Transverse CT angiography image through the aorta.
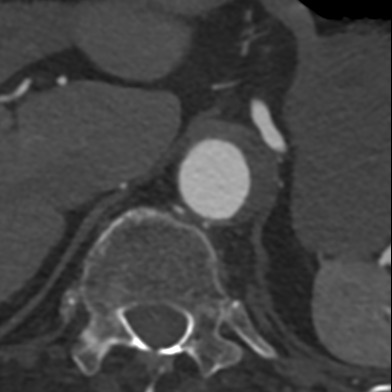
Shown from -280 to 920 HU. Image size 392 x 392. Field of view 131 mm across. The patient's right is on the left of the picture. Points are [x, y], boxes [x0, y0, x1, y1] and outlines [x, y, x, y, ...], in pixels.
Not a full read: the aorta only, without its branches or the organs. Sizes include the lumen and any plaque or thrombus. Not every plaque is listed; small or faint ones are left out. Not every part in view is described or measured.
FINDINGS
Aorta outline [207, 128, 242, 134, 258, 144, 271, 159, 269, 198, 246, 219, 203, 219, 183, 201, 179, 191, 179, 166]: mildly dilated, diameter about 31 mm. Patent lumen: outline [207, 138, 234, 144, 248, 168, 248, 193, 242, 205, 226, 219, 209, 219, 195, 213, 179, 191, 181, 162, 197, 142], along the right wall. Non-calcified plaque or thrombus: outline [207, 128, 242, 134, 258, 144, 271, 159, 269, 198, 246, 219, 231, 220, 249, 193, 251, 180, 245, 158, 230, 141, 218, 137, 202, 139, 201, 134], along the left wall, near 40 HU.
Summary:
Mild dilatation of the aorta. Atherosclerosis, with non-calcified plaque or thrombus.